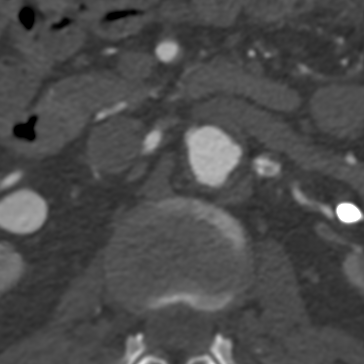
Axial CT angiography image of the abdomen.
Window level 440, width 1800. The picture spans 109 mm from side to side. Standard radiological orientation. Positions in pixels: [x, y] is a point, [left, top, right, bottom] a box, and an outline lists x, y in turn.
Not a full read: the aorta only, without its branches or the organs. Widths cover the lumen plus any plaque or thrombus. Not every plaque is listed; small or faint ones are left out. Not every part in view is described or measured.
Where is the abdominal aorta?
Outline [207, 124, 230, 124, 246, 140, 246, 163, 221, 185, 200, 183, 193, 176, 182, 145, 182, 131, 187, 126].
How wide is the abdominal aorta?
About 19 mm across.
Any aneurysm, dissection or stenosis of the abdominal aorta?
No aneurysm, dissection or stenosis.
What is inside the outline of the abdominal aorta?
Contrast-filled lumen: [212, 155]. Non-calcified wall material: [235, 135], on the left anterior side, near 60 HU.